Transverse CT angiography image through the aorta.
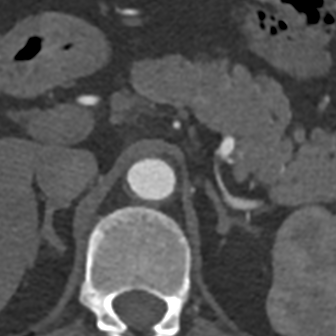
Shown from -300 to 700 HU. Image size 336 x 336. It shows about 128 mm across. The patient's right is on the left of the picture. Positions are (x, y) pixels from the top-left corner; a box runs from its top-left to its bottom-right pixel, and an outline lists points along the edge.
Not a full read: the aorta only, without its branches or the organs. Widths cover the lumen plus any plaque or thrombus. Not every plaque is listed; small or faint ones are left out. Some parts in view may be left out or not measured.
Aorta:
Aorta (128, 160)-(174, 199): normal, 18 x 15 mm. Lumen: about 440 HU.
Impression:
Normal aorta here.